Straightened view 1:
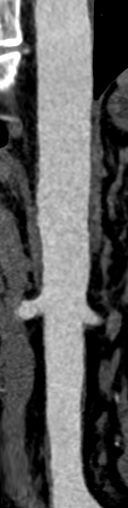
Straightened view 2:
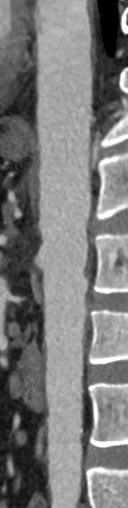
CT angiogram: the aorta straightened along its center line, two perpendicular views.
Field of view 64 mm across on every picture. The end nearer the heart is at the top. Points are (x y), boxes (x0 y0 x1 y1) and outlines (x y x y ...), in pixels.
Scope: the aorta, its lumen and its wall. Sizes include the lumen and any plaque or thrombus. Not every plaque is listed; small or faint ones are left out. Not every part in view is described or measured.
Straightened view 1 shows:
Aorta from the descending thoracic part to the abdominal part (33 0 96 507): not aneurysmal, dissected or narrowed, greatest width here about 27 mm. Non-calcified plaque or thrombus: outline (87 0 94 0 95 3 94 22 96 24 93 30 90 28).
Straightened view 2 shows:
Aorta from the descending thoracic part to the abdominal part (36 0 94 507): no aneurysm, dissection or stenosis, up to about 26 mm wide on this picture. Non-calcified plaque or thrombus: (89 6).
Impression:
No aneurysm, dissection or stenosis here. Atherosclerosis, with non-calcified plaque or thrombus.